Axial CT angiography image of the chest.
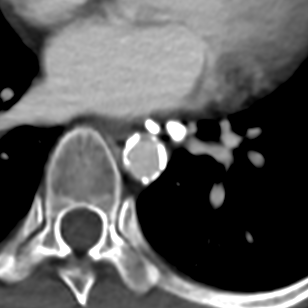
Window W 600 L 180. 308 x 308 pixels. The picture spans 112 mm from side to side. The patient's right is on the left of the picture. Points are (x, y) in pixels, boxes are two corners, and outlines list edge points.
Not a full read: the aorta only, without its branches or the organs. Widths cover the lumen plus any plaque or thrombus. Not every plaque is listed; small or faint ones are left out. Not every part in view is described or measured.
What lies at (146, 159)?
Lumen of the descending aorta.
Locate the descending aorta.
(120, 132)-(167, 181).
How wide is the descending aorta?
About 17 mm across.
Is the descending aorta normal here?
Single lumen, without aneurysm or stenosis.
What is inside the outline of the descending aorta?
Lumen: outline (143, 140) (160, 146) (160, 168) (152, 176) (139, 179) (128, 169) (132, 162) (128, 153), about 280 HU. Calcified plaque: (130, 143), on the right anterior side; (163, 157), on the left side.